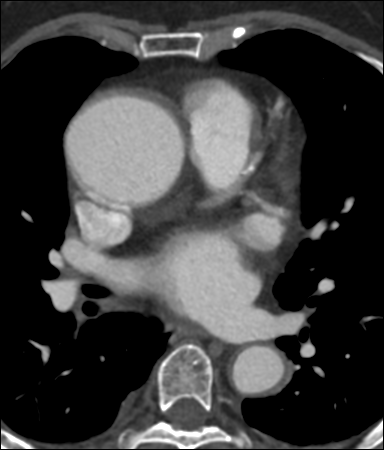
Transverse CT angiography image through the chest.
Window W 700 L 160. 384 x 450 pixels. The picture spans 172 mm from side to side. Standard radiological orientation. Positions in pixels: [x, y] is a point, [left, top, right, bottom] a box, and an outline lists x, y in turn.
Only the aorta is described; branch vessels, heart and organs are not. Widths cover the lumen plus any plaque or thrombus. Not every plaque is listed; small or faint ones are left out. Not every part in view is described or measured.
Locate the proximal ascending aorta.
[68, 98, 182, 204].
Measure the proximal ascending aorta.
52 x 48 mm.
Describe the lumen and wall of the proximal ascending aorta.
Patent lumen: near 290 HU.
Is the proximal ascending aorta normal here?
Aneurysmal.
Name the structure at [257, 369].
Patent lumen of the descending aorta.
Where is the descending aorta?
[234, 347, 290, 395].
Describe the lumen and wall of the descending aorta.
Patent lumen: outline [252, 347, 269, 348, 279, 358, 282, 371, 274, 384, 262, 390, 248, 392, 236, 385, 234, 365, 239, 355]. Non-calcified wall material: [285, 374], on the left side, near 70 HU.
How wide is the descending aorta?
Measuring 26 by 22 mm.
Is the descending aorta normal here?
No aneurysm, dissection or stenosis.